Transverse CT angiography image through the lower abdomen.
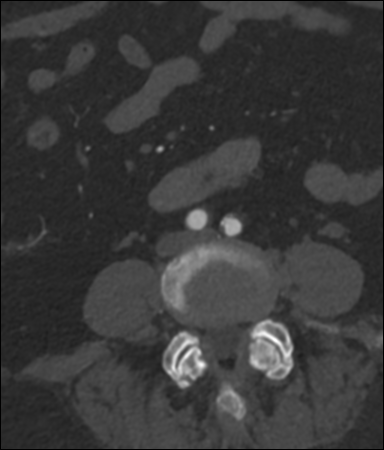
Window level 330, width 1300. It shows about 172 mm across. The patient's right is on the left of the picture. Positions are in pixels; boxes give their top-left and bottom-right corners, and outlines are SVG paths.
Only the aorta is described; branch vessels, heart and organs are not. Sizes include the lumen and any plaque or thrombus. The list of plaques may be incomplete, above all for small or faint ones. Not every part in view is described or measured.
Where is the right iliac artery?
x1=188 y1=207 x2=213 y2=228.
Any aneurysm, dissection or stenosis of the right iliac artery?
No aneurysm, dissection or stenosis.
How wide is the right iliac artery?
Short axis about 10 mm (oblique cut).
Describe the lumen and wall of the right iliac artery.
Lumen: outline M196 209L206 213V222L202 228L188 226V216Z.
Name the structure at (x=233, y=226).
Lumen of the left iliac artery.
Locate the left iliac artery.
x1=218 y1=216 x2=240 y2=234.
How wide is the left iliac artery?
About 8 mm wide, cut at a slant.
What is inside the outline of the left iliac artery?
Lumen: near 530 HU.
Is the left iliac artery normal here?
Single lumen, without aneurysm or stenosis.